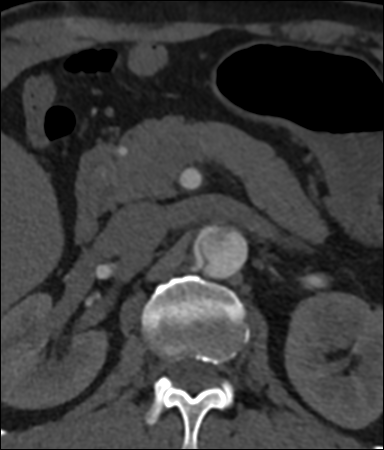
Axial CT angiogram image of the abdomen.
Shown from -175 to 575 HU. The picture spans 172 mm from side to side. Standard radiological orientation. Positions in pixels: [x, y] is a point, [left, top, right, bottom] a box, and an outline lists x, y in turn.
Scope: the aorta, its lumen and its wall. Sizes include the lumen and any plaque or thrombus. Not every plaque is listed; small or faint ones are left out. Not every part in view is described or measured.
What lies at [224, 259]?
False lumen of the abdominal aorta.
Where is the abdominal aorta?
[195, 227, 245, 276].
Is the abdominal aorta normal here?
Dissection.
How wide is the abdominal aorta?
Diameter about 23 mm.
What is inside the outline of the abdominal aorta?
True lumen: [200, 260], on the right side; outline [208, 227, 217, 227, 218, 230, 210, 233, 209, 239, 201, 239, 201, 234], on the right anterior side; outline [233, 233, 238, 233, 243, 238, 245, 254, 240, 252], along the left anterior wall. False lumen: outline [225, 234, 231, 235, 243, 262, 230, 275, 210, 275, 205, 270, 209, 260, 204, 255, 201, 240, 215, 238, 220, 242, 225, 239], near 250 HU.